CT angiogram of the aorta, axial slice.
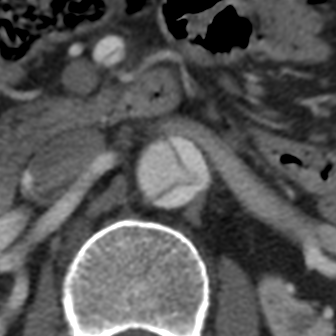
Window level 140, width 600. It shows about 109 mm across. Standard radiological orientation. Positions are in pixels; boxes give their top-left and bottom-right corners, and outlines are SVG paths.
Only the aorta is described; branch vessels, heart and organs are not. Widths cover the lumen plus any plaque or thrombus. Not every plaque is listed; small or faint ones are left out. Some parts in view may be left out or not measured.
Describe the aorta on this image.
Aorta: outline M172 136L184 138L199 151L207 167V185L185 203L157 205L140 182V162L153 145Z
- finding: dissection
- size: diameter about 22 mm
- true lumen: (x=158, y=169), on the right side, about 220 HU
- false lumen: (x=192, y=161), along the left wall, near 260 HU